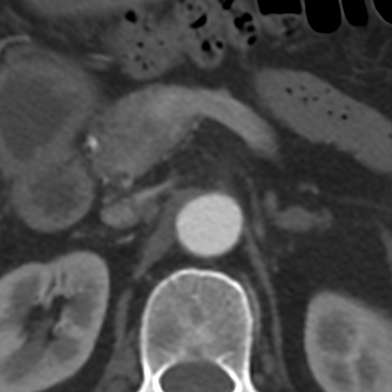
Axial CT angiogram image of the aorta.
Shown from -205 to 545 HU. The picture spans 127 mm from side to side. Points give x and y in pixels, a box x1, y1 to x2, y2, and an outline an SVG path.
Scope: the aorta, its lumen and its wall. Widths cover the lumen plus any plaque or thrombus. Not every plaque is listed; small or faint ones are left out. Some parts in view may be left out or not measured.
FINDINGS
Aorta x1=177 y1=193 x2=242 y2=256: single lumen, without aneurysm or stenosis, 22 x 20 mm.
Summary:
No aneurysm, dissection or stenosis here.